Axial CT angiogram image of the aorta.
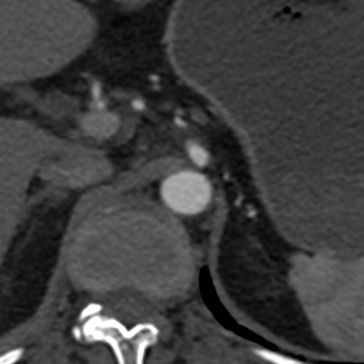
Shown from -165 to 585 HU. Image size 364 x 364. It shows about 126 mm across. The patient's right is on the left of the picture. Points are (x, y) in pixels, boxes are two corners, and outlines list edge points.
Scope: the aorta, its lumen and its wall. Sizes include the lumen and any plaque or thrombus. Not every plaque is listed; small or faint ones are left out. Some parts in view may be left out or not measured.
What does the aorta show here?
Aorta (163, 173)-(208, 210): unremarkable, measuring 16 by 13 mm. Lumen: about 310 HU.